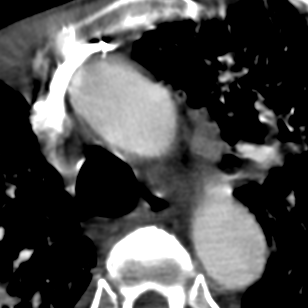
Axial CT angiography image of the chest.
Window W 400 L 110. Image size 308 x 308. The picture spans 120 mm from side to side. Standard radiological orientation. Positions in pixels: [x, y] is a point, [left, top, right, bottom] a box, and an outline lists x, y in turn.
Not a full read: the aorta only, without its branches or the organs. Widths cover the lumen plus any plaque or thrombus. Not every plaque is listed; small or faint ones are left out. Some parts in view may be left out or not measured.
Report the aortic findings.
Ascending aorta [70, 62, 175, 155]: not aneurysmal, dissected or narrowed, short axis about 30 mm (oblique cut).
Descending aorta [193, 196, 264, 287]: not aneurysmal, dissected or narrowed, short axis about 26 mm (oblique cut).